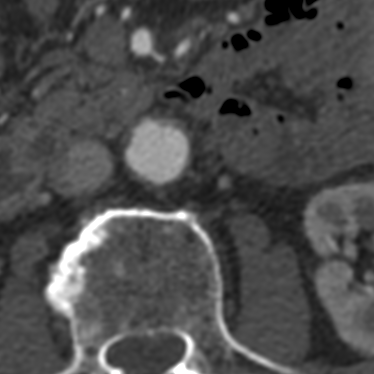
CT angiogram of the abdomen, axial slice.
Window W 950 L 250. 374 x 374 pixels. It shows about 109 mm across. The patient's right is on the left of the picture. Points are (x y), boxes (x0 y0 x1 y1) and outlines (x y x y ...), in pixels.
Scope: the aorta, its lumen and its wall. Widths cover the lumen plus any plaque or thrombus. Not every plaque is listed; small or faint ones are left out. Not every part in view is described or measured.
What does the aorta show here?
Abdominal aorta: (128 123 184 182)
- finding: not aneurysmal, dissected or narrowed
- size: measuring 17 by 16 mm
- lumen: near 370 HU